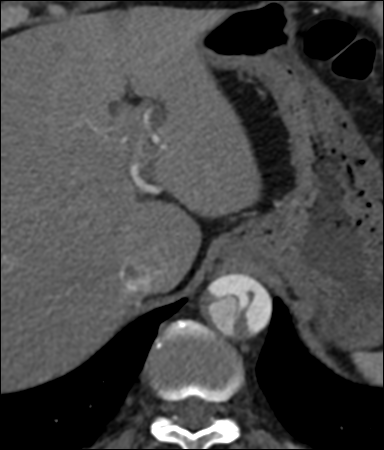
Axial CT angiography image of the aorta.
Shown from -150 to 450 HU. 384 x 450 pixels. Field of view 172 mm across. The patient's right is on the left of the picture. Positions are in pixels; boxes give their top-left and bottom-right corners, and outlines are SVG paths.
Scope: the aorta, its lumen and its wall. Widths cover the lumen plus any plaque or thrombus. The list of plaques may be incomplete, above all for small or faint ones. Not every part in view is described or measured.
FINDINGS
Aorta x1=203 y1=275 x2=270 y2=338: dissection, diameter about 30 mm. True lumen: outline M214 302L241 305L233 314L232 333L220 330L213 321L209 306Z, on the right posterior side, about 200 HU. False lumen: outline M228 275L248 276L266 291L270 300V313L267 322L257 332H251L246 317L248 308L244 300L252 302L255 294L251 290L246 293V297L216 294L212 283L221 276Z, along the left anterior wall, near 290 HU. Non-calcified plaque or thrombus: (x=208, y=299), on the right side; (x=241, y=329), on the posterior side.
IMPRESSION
Dissection of the aorta.